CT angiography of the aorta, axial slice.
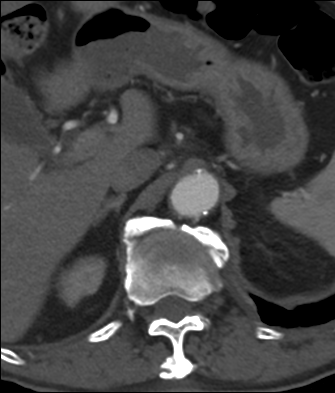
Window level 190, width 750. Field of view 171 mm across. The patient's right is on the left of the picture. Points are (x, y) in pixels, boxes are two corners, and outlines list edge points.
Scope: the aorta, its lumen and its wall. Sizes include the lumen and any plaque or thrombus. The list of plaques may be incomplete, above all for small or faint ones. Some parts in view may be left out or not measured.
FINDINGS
Aorta (168, 169)-(219, 218): single lumen, without aneurysm or stenosis, about 26 mm across. Lumen: near 280 HU.
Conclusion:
No aneurysm, dissection or stenosis here.